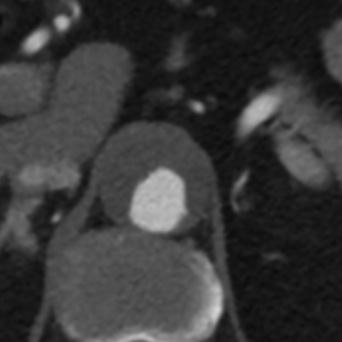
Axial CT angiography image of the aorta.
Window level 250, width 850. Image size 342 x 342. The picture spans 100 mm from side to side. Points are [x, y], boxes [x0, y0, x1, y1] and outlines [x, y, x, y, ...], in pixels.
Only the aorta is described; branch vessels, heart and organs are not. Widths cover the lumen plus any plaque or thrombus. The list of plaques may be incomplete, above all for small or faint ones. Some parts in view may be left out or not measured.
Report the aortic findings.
Aorta outline [144, 123, 168, 123, 189, 132, 203, 146, 212, 167, 208, 204, 189, 225, 167, 235, 131, 230, 110, 211, 100, 190, 105, 153, 124, 132]: non-enhancing wall thickening beside a narrowed lumen, 33 x 33 mm. Lumen: outline [156, 169, 172, 171, 182, 181, 185, 193, 182, 216, 166, 232, 149, 232, 130, 218, 137, 186], on the posterior side, 25% of the cross-section. Wall thickening: [143, 152], nearly circumferential.